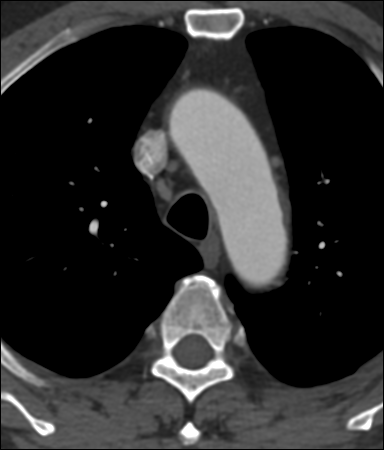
Transverse CT angiography image through the upper chest.
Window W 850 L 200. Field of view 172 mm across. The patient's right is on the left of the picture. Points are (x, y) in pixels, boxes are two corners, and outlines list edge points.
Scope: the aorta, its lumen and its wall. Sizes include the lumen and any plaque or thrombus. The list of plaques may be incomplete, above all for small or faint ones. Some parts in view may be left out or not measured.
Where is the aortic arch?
Outline (197, 90) (215, 93) (242, 114) (260, 144) (272, 182) (287, 195) (288, 224) (284, 233) (282, 253) (284, 270) (281, 278) (270, 287) (255, 287) (234, 266) (222, 233) (218, 211) (171, 135) (171, 116) (174, 107) (184, 95).
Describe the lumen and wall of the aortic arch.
Lumen: near 320 HU. Non-calcified plaque or thrombus: (275, 279); (283, 201).
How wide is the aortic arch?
Cut lengthwise, about 32 mm wide.
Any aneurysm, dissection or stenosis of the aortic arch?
Single lumen, without aneurysm or stenosis.